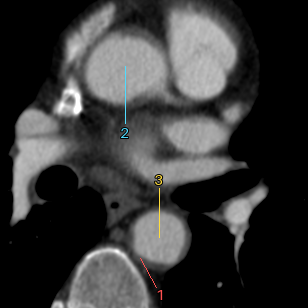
CT angiogram of the chest, axial slice.
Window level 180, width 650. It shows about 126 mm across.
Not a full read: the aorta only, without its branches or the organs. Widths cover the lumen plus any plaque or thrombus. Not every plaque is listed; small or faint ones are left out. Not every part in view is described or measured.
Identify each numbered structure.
1. Non-calcified wall material in the descending thoracic aorta.
2. Contrast-filled lumen of the proximal ascending aorta.
3. Contrast-filled lumen of the descending thoracic aorta.
No aneurysm, dissection or stenosis here. Atherosclerosis, with non-calcified plaque or thrombus.